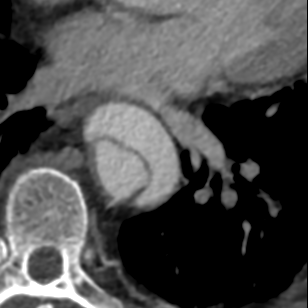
Transverse CT angiography image through the chest.
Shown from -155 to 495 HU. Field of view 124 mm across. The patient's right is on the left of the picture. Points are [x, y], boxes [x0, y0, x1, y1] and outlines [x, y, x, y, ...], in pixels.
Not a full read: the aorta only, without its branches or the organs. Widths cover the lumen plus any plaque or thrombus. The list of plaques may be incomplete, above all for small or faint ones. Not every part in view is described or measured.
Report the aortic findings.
Descending thoracic aorta outline [110, 103, 125, 103, 147, 112, 172, 144, 177, 175, 172, 187, 157, 199, 145, 202, 115, 201, 105, 196, 89, 177, 89, 119, 101, 107]: dissection, with two lumens, about 35 mm wide, cut at a slant. True lumen: outline [105, 140, 121, 150, 137, 155, 147, 174, 145, 184, 115, 200, 103, 184, 98, 171, 96, 145], on the right posterior side. False lumen: [134, 127], along the left anterior wall, near 280 HU. Non-calcified plaque or thrombus: [93, 171], on the right posterior side; [135, 194], on the posterior side.